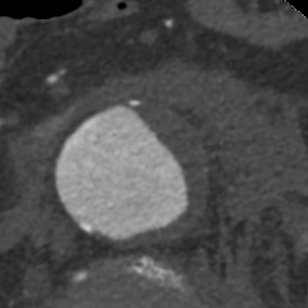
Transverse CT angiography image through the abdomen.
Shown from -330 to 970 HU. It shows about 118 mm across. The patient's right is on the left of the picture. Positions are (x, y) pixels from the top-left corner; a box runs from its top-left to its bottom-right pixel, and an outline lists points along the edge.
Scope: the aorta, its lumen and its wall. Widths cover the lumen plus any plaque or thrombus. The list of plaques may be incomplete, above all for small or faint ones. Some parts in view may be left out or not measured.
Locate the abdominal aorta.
Outline (130, 99) (138, 99) (148, 108) (171, 113) (185, 122) (202, 142) (209, 165) (209, 178) (198, 207) (175, 228) (152, 235) (110, 238) (82, 228) (66, 210) (57, 192) (54, 166) (64, 139) (84, 120) (107, 108) (119, 108).
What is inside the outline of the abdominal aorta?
Patent lumen: outline (115, 108) (131, 108) (147, 124) (179, 163) (187, 187) (188, 204) (177, 219) (128, 238) (110, 238) (84, 216) (74, 218) (56, 188) (56, 161) (73, 142) (72, 134) (84, 120), about 460 HU. Non-calcified plaque or thrombus: outline (138, 108) (161, 110) (185, 122) (202, 142) (207, 156) (206, 161) (197, 163) (198, 170) (203, 171) (205, 163) (209, 165) (207, 187) (195, 211) (175, 228) (152, 235) (146, 232) (166, 227) (187, 210) (189, 188) (180, 163) (140, 118) (136, 112), along the left wall. Calcified plaque: (72, 142), along the right anterior wall; (87, 227), on the right posterior side.
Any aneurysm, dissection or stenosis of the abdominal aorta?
Aneurysm.
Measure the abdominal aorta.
60 x 52 mm.